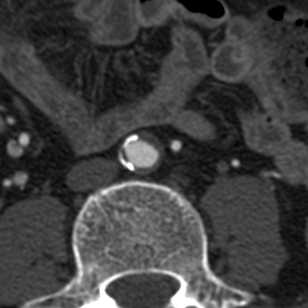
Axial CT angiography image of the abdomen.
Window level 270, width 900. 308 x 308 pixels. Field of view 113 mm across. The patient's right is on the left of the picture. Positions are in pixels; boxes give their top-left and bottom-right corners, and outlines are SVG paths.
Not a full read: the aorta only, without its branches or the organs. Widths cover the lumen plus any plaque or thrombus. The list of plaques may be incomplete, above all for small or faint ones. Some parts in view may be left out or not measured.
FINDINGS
Abdominal aorta x1=121 y1=132 x2=162 y2=173: stenosis, about 16 mm across. Patent lumen: (x=143, y=151), 40% of the cross-section. Non-calcified plaque or thrombus: (x=144, y=170), on the posterior side; outline M142 132H151L161 140V159L158 152L141 139Z, on the left anterior side. Calcified plaque: (x=130, y=166), on the right posterior side; (x=134, y=137), on the right anterior side.
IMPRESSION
Stenosis of the abdominal aorta. Aortic wall calcification.